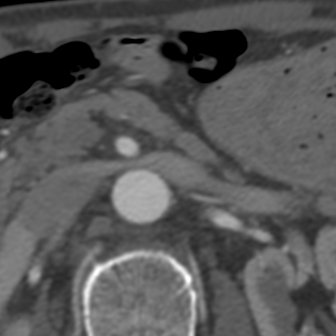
Transverse CT angiography image through the abdomen.
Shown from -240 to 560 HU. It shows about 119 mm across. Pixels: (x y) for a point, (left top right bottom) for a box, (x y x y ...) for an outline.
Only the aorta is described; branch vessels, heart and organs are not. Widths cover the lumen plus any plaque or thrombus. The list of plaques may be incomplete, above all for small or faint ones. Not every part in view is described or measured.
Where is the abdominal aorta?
(114 171 168 220).
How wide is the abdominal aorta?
19 x 18 mm.
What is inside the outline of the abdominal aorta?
Lumen: near 290 HU.
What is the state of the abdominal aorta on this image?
Not aneurysmal, dissected or narrowed.